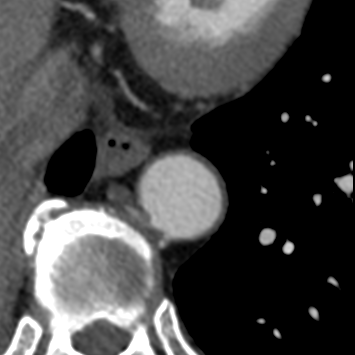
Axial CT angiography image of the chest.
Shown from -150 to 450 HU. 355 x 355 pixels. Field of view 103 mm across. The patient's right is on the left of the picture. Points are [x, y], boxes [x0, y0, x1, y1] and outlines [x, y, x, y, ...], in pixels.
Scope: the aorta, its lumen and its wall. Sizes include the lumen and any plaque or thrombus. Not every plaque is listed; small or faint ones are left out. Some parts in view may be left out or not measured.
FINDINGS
Descending thoracic aorta [134, 150, 227, 243]: no aneurysm, dissection or stenosis, diameter about 27 mm. Contrast-filled lumen: outline [178, 157, 199, 164, 217, 189, 209, 194, 203, 188, 202, 193, 193, 194, 215, 216, 207, 219, 207, 225, 199, 223, 190, 234, 171, 234, 155, 225, 152, 216, 159, 212, 148, 209, 143, 196, 146, 191, 159, 192, 158, 186, 146, 184, 152, 167], about 260 HU. Non-calcified plaque or thrombus: [146, 215], nearly circumferential, about 80 HU.
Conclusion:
No aneurysm, dissection or stenosis here. Atherosclerosis, with non-calcified plaque or thrombus.